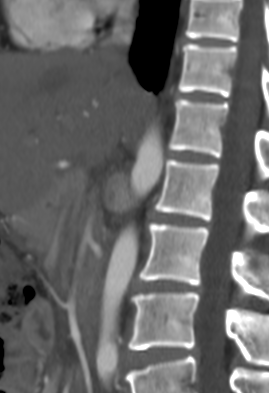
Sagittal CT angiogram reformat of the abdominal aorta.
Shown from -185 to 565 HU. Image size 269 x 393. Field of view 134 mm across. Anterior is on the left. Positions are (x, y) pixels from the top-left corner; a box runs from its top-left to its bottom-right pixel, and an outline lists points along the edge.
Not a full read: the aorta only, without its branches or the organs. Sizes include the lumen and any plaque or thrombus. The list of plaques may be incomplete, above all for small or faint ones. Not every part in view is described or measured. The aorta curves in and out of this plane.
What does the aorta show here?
Abdominal aorta outline (147, 134) (158, 136) (162, 151) (162, 167) (154, 184) (142, 195) (136, 195) (133, 191) (131, 173) (137, 160) (138, 149): unremarkable, up to about 13 mm wide on this picture.
Abdominal aorta outline (126, 228) (132, 228) (135, 233) (136, 260) (126, 289) (115, 310) (113, 330) (109, 336) (115, 343) (117, 363) (112, 374) (99, 374) (96, 356) (103, 330) (105, 280) (114, 246): unremarkable, greatest width here about 12 mm.